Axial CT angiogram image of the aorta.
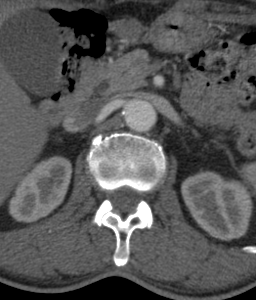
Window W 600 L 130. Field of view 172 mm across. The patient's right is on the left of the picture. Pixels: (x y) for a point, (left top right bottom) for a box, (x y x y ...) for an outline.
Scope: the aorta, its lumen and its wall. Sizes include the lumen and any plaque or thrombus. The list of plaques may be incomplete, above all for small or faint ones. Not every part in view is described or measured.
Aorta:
Aorta outline (133 99 148 102 154 110 154 122 146 130 136 130 125 120 125 104): no aneurysm, dissection or stenosis, about 22 mm across.
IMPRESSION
No aneurysm, dissection or stenosis here.